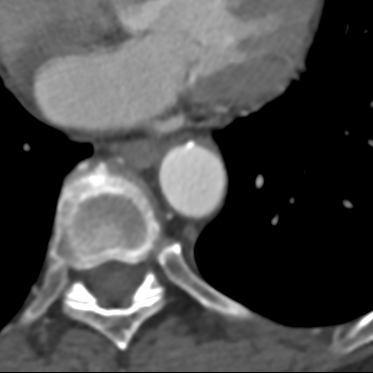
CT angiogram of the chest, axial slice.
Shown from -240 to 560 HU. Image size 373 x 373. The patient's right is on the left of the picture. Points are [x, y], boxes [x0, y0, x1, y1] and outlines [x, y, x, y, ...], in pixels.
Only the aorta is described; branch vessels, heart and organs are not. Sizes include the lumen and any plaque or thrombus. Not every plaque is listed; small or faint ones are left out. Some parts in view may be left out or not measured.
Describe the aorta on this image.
Descending thoracic aorta [159, 143, 223, 215]: no aneurysm, dissection or stenosis. Contrast-filled lumen: near 350 HU. Calcified plaque: [191, 146], on the anterior side.